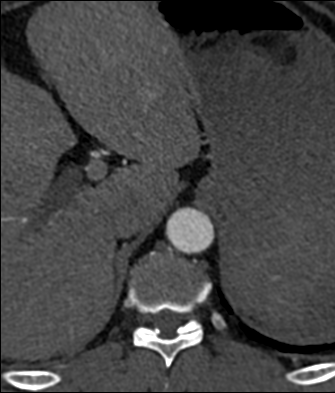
Axial CT angiography image of the aorta.
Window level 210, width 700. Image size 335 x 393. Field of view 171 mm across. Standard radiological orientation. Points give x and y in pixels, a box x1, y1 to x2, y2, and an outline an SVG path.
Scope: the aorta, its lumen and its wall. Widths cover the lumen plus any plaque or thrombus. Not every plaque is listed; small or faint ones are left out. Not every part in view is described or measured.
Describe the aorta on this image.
Aorta outline M179 210H194L207 217L211 224L213 237L205 248L199 251H183L170 240L168 221Z: single lumen, without aneurysm or stenosis, about 23 mm across. Lumen: near 300 HU.